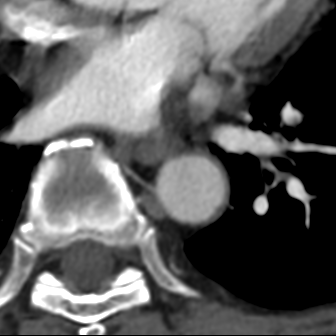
CT angiography of the chest, axial slice.
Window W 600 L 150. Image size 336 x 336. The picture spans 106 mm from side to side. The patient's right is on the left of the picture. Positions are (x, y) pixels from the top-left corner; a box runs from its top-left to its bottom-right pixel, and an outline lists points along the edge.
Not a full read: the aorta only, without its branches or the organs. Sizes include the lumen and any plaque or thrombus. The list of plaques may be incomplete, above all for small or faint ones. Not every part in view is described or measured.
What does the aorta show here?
Descending thoracic aorta outline (187, 157) (206, 160) (221, 181) (221, 199) (204, 218) (176, 216) (158, 194) (158, 182) (165, 166): no aneurysm, dissection or stenosis, 20 x 20 mm. Lumen: near 240 HU.